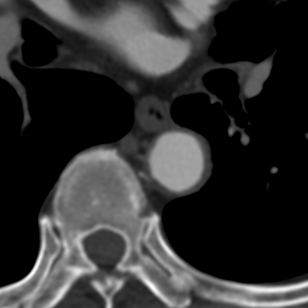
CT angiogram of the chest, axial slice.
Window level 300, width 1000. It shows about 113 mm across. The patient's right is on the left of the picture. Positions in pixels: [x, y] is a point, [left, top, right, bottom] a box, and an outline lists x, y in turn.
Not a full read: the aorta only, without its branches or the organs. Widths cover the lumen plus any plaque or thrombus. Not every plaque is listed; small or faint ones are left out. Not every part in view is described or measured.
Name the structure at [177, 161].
Lumen of the descending thoracic aorta.
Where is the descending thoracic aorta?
Outline [166, 135, 187, 135, 200, 150, 202, 167, 198, 177, 188, 187, 170, 188, 153, 173, 155, 146].
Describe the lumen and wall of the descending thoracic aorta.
Lumen: about 420 HU.
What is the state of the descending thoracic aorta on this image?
Not aneurysmal, dissected or narrowed.
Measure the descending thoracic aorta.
Diameter about 20 mm.